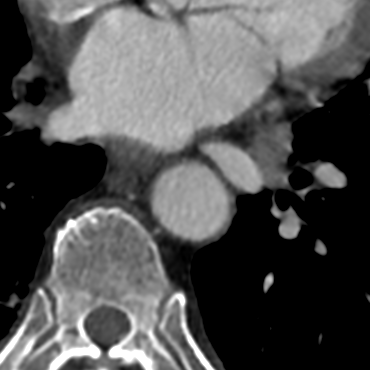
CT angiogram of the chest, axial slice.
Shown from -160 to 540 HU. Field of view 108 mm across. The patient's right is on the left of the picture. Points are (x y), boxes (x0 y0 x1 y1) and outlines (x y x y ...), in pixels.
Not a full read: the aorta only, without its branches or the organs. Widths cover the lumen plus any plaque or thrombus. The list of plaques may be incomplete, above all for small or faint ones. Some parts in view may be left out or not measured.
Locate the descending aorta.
Outline (176 168 206 168 225 194 225 217 206 236 178 234 161 221 161 214 154 207 159 182).
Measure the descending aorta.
Diameter about 21 mm.
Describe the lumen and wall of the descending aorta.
Contrast-filled lumen: about 280 HU.
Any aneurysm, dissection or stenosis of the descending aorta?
No aneurysm, dissection or stenosis.